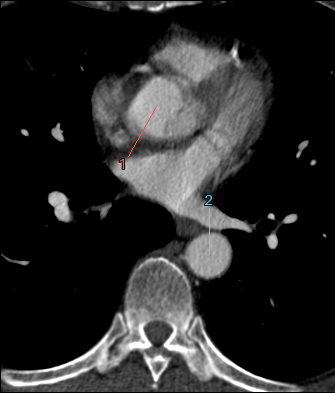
Transverse CT angiogram image through the chest.
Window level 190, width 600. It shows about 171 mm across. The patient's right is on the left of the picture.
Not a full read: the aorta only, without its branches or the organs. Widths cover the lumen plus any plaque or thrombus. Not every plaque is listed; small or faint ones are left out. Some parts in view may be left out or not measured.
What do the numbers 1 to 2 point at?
1. Patent lumen of the proximal ascending aorta.
2. Patent lumen of the descending thoracic aorta.
No aneurysm, dissection or stenosis here.